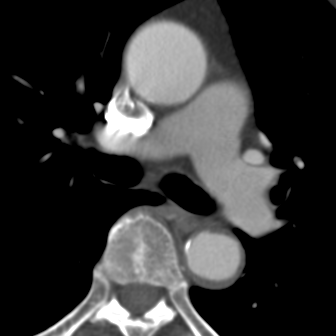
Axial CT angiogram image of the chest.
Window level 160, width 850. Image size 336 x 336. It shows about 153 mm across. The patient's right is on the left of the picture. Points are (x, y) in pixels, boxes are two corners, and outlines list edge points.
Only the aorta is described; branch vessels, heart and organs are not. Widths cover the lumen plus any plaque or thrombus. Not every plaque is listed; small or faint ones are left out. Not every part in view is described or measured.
Aorta:
Ascending aorta (125, 21)-(206, 104): borderline calibre; not dissected or narrowed, measuring 38 by 37 mm. Patent lumen: about 340 HU.
Descending thoracic aorta (182, 226)-(242, 285): not aneurysmal, dissected or narrowed, 28 x 27 mm. Patent lumen: (214, 256). Non-calcified wall material: outline (207, 226) (223, 227) (229, 234) (210, 232), on the anterior side, near 30 HU.
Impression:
Borderline calibre of the ascending aorta. Atherosclerosis, with non-calcified plaque or thrombus.